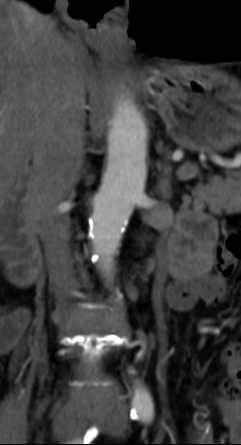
CT angiogram of the abdomen, coronal view.
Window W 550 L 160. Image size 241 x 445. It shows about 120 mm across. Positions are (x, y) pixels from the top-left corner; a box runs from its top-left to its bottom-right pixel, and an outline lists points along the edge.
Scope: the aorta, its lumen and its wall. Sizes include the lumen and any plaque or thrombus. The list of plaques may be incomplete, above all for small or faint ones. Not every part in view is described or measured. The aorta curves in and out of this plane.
Findings:
Abdominal aorta outline (120, 95) (127, 95) (144, 122) (148, 123) (145, 180) (140, 188) (144, 192) (137, 196) (119, 240) (114, 259) (118, 269) (104, 272) (91, 259) (93, 254) (87, 229) (89, 203) (98, 194) (106, 172) (107, 132): not aneurysmal, dissected or narrowed, only partly in this plane. Non-calcified wall material: (115, 268). Wall calcification: (91, 222); (94, 258); (122, 229).
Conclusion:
No aneurysm, dissection or stenosis here. Atherosclerosis, with calcified plaque and non-calcified plaque or thrombus.